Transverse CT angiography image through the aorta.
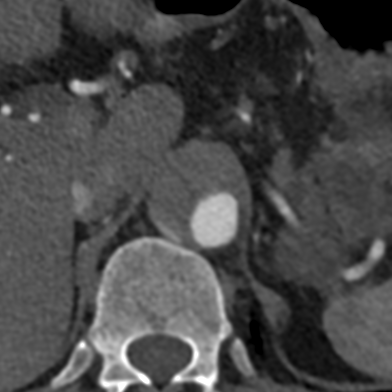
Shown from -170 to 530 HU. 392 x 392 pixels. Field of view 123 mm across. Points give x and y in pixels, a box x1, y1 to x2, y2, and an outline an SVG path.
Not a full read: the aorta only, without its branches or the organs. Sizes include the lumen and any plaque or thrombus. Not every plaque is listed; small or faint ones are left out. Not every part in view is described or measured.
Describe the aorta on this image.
Aorta: x1=151 y1=155 x2=238 y2=246
- finding: dissection, with two lumens
- size: measuring 30 by 27 mm
- true lumen: (x=214, y=221), on the left posterior side, about 340 HU
- false lumen: (x=182, y=187), along the right anterior wall, about 70 HU